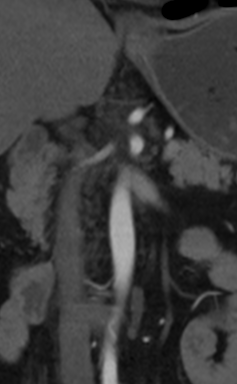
Coronal CT angiography reformat of the abdominal aorta.
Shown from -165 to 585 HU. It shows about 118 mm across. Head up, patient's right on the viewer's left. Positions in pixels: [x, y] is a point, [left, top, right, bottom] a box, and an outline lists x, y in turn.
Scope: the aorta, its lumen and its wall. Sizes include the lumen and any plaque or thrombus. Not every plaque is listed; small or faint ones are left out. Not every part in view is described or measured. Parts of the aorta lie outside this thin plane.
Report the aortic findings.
Abdominal aorta: [111, 192, 132, 281]
- finding: normal
- size: greatest width here about 10 mm